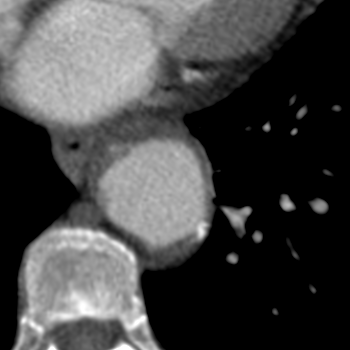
Axial CT angiography image of the chest.
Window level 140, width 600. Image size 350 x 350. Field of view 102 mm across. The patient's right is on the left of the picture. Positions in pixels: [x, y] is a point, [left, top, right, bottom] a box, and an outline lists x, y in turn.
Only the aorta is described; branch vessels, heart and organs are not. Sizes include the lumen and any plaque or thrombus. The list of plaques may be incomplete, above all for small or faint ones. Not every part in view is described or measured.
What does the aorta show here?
Descending thoracic aorta: outline [133, 125, 163, 130, 193, 153, 200, 169, 203, 191, 210, 204, 210, 222, 205, 236, 184, 253, 158, 255, 147, 251, 107, 213, 100, 186, 100, 158, 105, 146, 121, 130]
- finding: no dissection or stenosis seen; the true width is hard to judge on this cut
- size: short axis about 29 mm (oblique cut)
- contrast-filled lumen: outline [149, 141, 184, 144, 193, 153, 203, 179, 205, 206, 203, 220, 193, 225, 188, 235, 156, 246, 107, 213, 109, 199, 100, 186, 116, 160]
- non-calcified wall material: outline [133, 125, 158, 127, 169, 138, 139, 143, 129, 149, 127, 156, 116, 159, 107, 171, 100, 170, 105, 146, 121, 130], on the right anterior side; outline [189, 235, 196, 243, 177, 255, 151, 253, 140, 244, 143, 239, 156, 247], on the posterior side
- calcified plaque: [201, 231], on the left posterior side